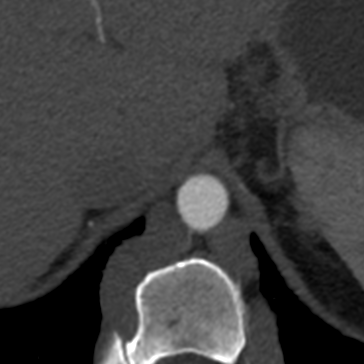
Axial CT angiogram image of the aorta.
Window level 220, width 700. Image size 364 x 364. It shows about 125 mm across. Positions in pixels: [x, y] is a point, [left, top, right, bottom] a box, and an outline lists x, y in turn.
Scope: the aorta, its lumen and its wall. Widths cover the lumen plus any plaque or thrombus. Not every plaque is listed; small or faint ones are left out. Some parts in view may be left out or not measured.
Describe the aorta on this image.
[{"segment": "aorta", "location": "[178, 174, 228, 230]", "finding": "single lumen, without aneurysm or stenosis", "size": "diameter about 19 mm"}]